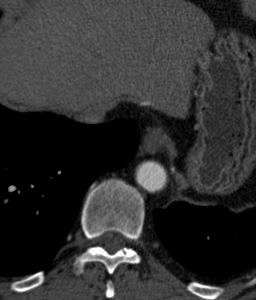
Axial CT angiogram image of the chest.
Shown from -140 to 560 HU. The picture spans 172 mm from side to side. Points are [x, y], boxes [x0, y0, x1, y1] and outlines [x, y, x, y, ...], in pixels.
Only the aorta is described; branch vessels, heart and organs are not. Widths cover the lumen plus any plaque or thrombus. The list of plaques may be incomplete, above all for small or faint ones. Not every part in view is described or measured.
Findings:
Descending thoracic aorta [137, 161, 166, 191]: single lumen, without aneurysm or stenosis, 21 x 19 mm. Patent lumen: about 310 HU.
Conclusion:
No aneurysm, dissection or stenosis here.